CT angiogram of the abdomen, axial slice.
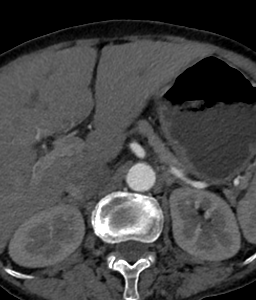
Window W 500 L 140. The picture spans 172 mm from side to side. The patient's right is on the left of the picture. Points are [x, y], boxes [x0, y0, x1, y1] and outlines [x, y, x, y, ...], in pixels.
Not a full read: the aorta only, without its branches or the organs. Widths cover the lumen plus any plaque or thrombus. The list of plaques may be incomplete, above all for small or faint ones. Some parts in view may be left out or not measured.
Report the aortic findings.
Abdominal aorta [127, 164, 154, 190]: single lumen, without aneurysm or stenosis, measuring 19 by 18 mm.